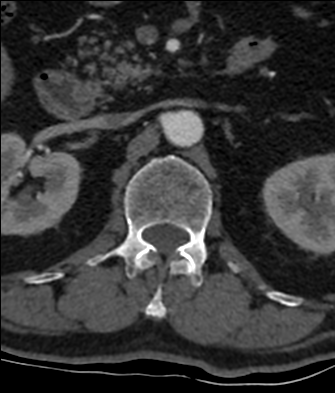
Transverse CT angiogram image through the abdomen.
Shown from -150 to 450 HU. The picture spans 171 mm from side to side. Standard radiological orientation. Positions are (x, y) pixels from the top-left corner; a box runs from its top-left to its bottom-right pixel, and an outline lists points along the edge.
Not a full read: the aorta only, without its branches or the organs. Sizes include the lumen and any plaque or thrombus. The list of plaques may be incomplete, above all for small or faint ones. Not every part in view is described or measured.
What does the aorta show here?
Abdominal aorta (162, 111)-(202, 146): no aneurysm, dissection or stenosis, 21 x 18 mm.